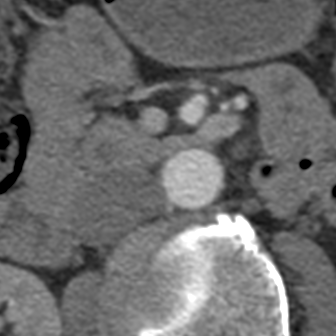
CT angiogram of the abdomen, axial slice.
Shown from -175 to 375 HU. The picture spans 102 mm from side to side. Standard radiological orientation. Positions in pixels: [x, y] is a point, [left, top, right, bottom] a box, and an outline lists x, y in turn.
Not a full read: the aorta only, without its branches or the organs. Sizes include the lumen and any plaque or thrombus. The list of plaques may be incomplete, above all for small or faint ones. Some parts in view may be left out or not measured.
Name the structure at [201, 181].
Patent lumen of the abdominal aorta.
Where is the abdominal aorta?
[165, 151, 219, 205].
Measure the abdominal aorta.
About 17 mm across.
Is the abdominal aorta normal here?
Not aneurysmal, dissected or narrowed.
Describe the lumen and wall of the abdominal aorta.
Patent lumen: about 220 HU.